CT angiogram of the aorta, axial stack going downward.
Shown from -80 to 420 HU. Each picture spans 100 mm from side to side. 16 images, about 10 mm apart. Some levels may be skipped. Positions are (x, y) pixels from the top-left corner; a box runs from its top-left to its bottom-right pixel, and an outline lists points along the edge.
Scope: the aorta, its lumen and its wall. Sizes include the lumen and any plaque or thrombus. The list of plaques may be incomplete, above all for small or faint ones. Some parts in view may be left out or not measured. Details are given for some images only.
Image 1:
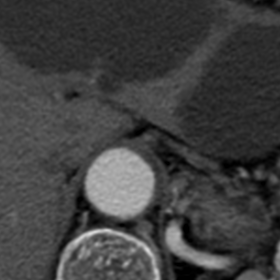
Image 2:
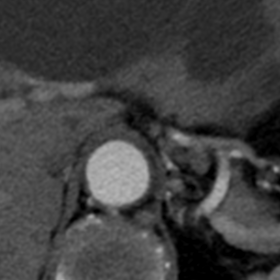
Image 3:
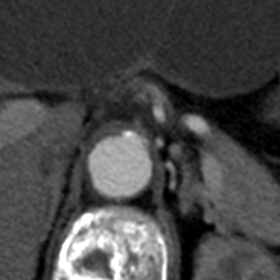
Image 2. Abdominal aorta (87, 141)-(147, 206): not aneurysmal, dissected or narrowed, diameter about 23 mm.
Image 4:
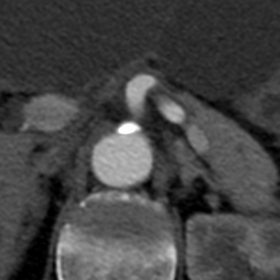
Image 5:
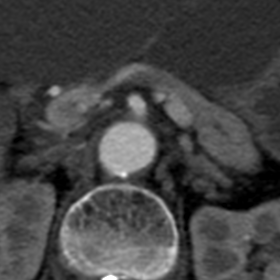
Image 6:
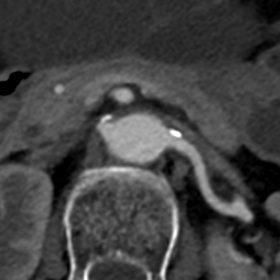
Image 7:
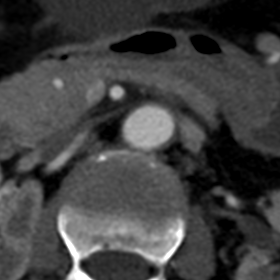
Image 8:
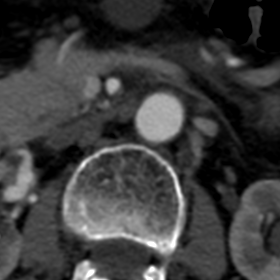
Image 7. Abdominal aorta (124, 105)-(174, 149): no aneurysm, dissection or stenosis, 18 x 16 mm.
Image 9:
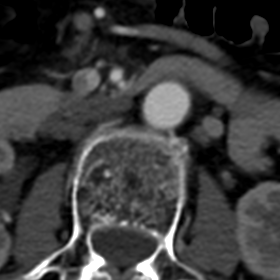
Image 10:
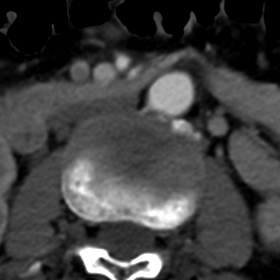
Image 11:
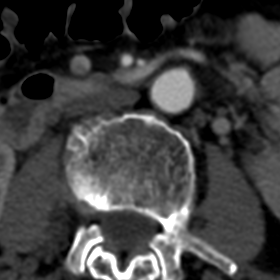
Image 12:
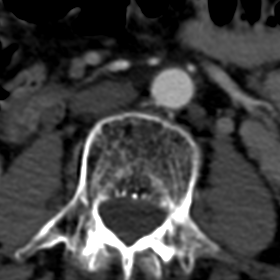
Image 9. Abdominal aorta (143, 81)-(189, 127): no aneurysm, dissection or stenosis, 18 x 15 mm.
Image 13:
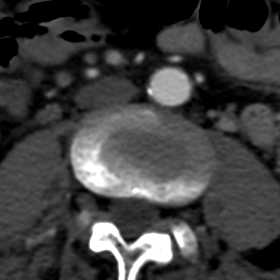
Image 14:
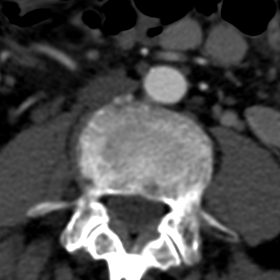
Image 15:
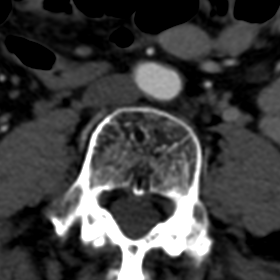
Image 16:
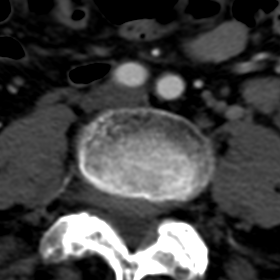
Image 14. Abdominal aorta (145, 66)-(185, 102): single lumen, without aneurysm or stenosis, measuring 16 by 13 mm.
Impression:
No aneurysm, dissection or stenosis on these images. Atherosclerosis, with calcified plaque and non-calcified plaque or thrombus.